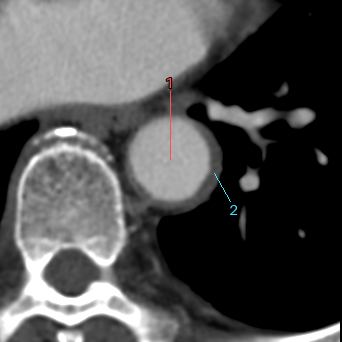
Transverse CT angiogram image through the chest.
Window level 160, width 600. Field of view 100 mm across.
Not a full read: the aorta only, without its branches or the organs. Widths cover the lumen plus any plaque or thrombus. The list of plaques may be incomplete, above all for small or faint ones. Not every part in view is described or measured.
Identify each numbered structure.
1. Lumen of the descending aorta.
2. Non-calcified wall material in the descending aorta.
No aneurysm, dissection or stenosis here. Atherosclerosis, with non-calcified plaque or thrombus.